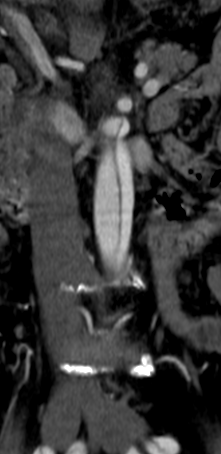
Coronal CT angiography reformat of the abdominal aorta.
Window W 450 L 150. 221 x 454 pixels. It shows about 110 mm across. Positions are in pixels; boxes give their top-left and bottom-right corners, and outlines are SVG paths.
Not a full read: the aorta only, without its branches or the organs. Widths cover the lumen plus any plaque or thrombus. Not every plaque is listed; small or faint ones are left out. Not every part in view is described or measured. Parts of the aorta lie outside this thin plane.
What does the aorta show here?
Abdominal aorta: x1=95 y1=141 x2=133 y2=265
- finding: dissection
- size: up to about 18 mm wide on this picture
- true lumen: outline M107 152L114 164L111 172L115 175L118 189L119 219L117 223L118 250L110 259L106 258L99 243L95 208L100 166Z, near 220 HU
- false lumen: outline M117 141L127 151L133 189L129 239L125 257L119 265L116 264V254L119 252V236L122 229L120 220L122 185L116 162Z, near 260 HU